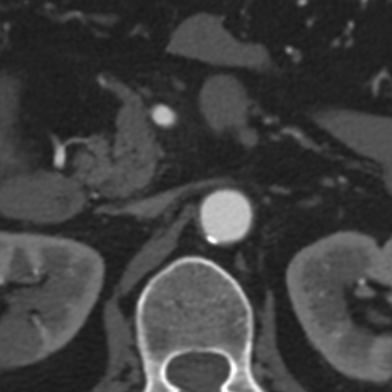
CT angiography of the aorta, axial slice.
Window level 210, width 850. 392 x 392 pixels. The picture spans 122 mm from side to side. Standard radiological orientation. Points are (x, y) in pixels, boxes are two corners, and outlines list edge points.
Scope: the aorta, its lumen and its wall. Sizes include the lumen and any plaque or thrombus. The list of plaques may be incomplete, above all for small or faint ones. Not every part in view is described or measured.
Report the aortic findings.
[{"segment": "aorta", "location": "(197, 187)-(252, 246)", "finding": "not aneurysmal, dissected or narrowed", "size": "about 18 mm across", "contrast-filled lumen": "(226, 215)", "wall calcification": "(211, 239), along the right posterior wall"}]